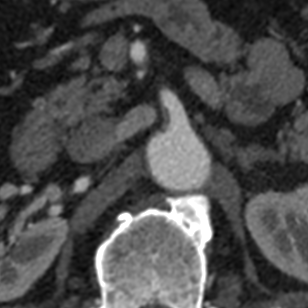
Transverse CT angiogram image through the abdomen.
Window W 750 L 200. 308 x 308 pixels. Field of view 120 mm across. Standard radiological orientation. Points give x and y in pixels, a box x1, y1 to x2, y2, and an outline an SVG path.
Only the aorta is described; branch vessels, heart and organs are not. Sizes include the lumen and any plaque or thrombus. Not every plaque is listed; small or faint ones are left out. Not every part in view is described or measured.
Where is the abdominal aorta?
x1=149 y1=127 x2=206 y2=189.
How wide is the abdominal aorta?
Short axis about 22 mm (oblique cut).
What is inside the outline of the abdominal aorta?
Lumen: about 310 HU.
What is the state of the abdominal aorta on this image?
Single lumen, without aneurysm or stenosis.